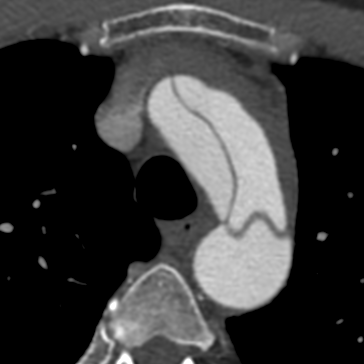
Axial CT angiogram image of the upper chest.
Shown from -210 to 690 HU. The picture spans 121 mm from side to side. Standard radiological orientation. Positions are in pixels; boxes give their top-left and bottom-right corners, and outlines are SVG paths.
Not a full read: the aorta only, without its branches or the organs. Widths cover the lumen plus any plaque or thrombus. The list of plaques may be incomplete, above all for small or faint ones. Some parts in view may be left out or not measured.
Aorta:
Aortic arch outline M158 41L206 47L230 59L267 102L296 171L298 203L286 225L290 265L281 286L251 308L224 306L198 284L194 255L216 227L218 215L158 127L127 96L125 74L131 60Z: dissection, seen along its length, about 34 mm in width. Contrast-filled lumen: outline M174 76H191L233 96L263 130L275 160L281 198L271 203L277 220L254 212L233 235L263 219L277 237L290 240V265L281 286L251 308L216 302L194 276L198 245L228 221L218 217L148 113L156 84Z; (x=282, y=214). Non-calcified plaque or thrombus: (x=172, y=60), about 70 HU.
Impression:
Dissection of the aortic arch.